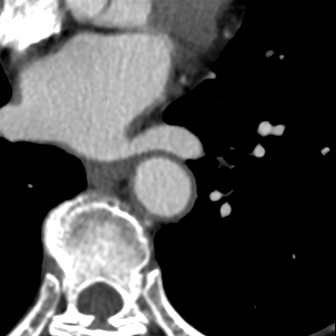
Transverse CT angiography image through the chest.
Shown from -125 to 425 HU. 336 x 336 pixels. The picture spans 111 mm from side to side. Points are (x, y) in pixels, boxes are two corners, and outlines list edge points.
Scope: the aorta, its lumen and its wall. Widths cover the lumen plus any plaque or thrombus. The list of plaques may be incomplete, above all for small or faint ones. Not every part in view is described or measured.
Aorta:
Descending aorta (133, 158)-(195, 220): no aneurysm, dissection or stenosis, 22 x 21 mm. Contrast-filled lumen: outline (153, 158) (172, 162) (187, 179) (189, 192) (185, 204) (177, 212) (154, 212) (137, 195) (137, 169), near 280 HU.
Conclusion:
No aneurysm, dissection or stenosis here.